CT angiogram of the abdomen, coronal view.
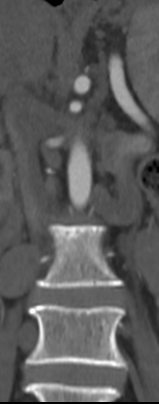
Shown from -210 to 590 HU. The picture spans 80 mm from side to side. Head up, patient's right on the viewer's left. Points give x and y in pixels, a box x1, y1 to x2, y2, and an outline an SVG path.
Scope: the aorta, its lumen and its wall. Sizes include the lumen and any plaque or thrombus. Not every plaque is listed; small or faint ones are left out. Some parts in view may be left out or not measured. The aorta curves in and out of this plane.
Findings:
Abdominal aorta outline M75 142L84 144L90 161L91 185L84 206H75L69 193L68 164Z: no aneurysm, dissection or stenosis, greatest width here about 12 mm.
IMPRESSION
No aneurysm, dissection or stenosis here.